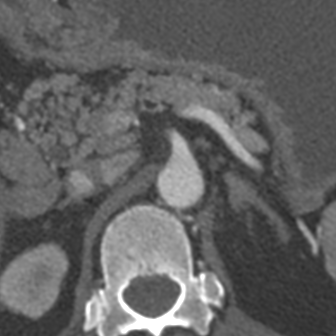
Transverse CT angiography image through the aorta.
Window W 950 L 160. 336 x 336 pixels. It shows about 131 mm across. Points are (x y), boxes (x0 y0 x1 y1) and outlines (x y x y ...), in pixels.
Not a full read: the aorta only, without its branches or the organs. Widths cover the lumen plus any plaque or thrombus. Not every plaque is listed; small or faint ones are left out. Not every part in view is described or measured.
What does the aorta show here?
Aorta: (159 153 201 207)
- finding: normal
- size: about 17 mm wide, cut at a slant